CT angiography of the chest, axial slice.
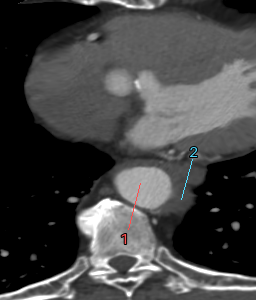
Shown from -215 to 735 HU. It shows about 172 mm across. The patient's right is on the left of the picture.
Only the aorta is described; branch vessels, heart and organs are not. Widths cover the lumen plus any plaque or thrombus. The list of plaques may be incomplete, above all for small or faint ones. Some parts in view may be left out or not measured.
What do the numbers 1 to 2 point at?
1. Contrast-filled lumen of the descending thoracic aorta.
2. Non-calcified plaque or thrombus in the descending thoracic aorta.
Mild dilatation of the descending thoracic aorta. Non-calcified plaque or thrombus.